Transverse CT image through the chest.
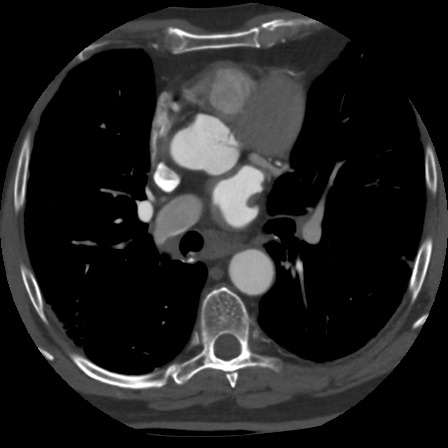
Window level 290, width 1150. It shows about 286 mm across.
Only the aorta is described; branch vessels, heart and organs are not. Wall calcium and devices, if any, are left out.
In view: proximal ascending aorta and descending aorta.
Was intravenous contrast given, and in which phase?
Arterial phase. Attenuation in the aorta is near 540 HU.
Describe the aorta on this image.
No aneurysm or dissection.